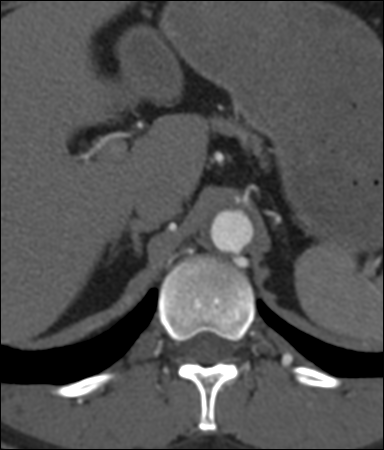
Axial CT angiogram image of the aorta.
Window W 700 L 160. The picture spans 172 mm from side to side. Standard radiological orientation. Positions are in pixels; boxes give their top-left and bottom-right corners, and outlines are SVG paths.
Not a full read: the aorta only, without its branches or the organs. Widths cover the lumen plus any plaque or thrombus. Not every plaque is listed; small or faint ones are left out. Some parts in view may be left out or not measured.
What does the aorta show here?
[{"segment": "aorta", "location": "x1=212 y1=212 x2=252 y2=251", "finding": "unremarkable", "size": "about 18 mm across", "patent lumen": "about 300 HU"}]